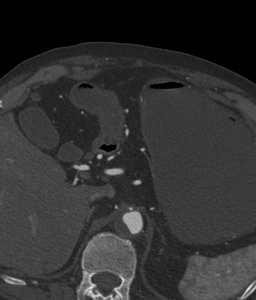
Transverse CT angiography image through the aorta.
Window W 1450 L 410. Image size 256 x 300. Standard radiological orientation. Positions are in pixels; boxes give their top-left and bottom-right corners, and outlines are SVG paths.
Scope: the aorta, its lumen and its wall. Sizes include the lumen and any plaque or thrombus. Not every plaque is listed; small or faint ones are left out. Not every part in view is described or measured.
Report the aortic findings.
Aorta: outline M134 211L138 212L140 215L142 223L141 227L134 235H124L118 229V219L122 214Z
- finding: non-enhancing wall thickening beside the lumen
- patent lumen: outline M130 212H138L141 218V227L134 233L131 232L123 220L124 214Z, on the left anterior side, 60% of the cross-section
- wall thickening: outline M120 216H122V220L130 231L131 236L124 235L119 231L117 222Z, on the right posterior side, near 40 HU